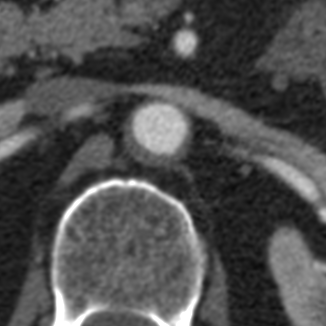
Transverse CT angiogram image through the abdomen.
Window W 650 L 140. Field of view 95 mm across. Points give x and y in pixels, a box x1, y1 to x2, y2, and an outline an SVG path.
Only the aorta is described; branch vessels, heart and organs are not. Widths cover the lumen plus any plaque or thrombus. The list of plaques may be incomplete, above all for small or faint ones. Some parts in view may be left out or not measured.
Findings:
Abdominal aorta outline M150 105H169L185 123V145L171 159L145 161L124 140L127 116L138 107Z: not aneurysmal, dissected or narrowed, measuring 19 by 17 mm. Patent lumen: outline M150 105H169L185 123L181 140L171 152L150 150L136 136V116Z. Non-calcified plaque or thrombus: outline M131 113L135 114L132 128L137 140L150 151L172 153L171 159L145 161L127 145L124 122Z, along the right posterior wall, about 50 HU.
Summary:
No aneurysm, dissection or stenosis here. Atherosclerosis, with non-calcified plaque or thrombus.